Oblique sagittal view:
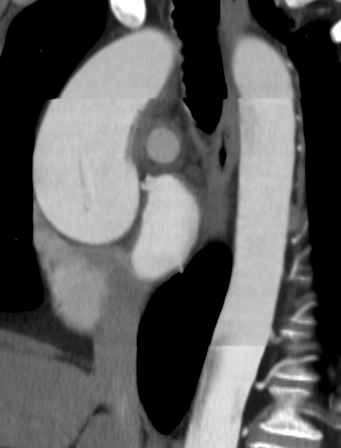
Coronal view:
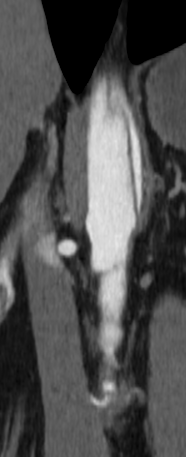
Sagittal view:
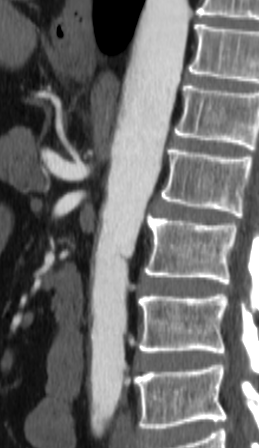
CT of the aorta, lengthwise reformats of the chest and abdomen.
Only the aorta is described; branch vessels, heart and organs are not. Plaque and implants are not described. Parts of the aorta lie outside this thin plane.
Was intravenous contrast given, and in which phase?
Arterial phase.
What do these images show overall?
Diagnosis for the scan as a whole: untreated aortic dissection.